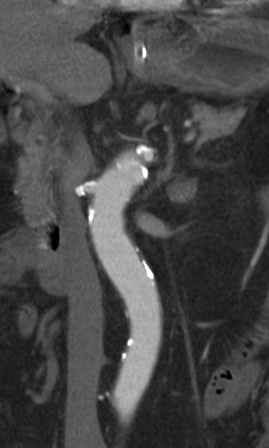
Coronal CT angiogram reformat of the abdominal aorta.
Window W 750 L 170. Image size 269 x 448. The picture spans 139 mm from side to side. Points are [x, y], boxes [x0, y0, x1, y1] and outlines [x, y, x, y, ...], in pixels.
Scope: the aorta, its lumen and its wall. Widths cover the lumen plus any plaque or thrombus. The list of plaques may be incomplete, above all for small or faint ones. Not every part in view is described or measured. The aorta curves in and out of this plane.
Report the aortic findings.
Abdominal aorta outline [138, 140, 154, 149, 153, 169, 125, 201, 122, 214, 156, 282, 164, 331, 147, 383, 131, 413, 121, 415, 115, 388, 128, 351, 129, 320, 89, 238, 91, 197, 79, 194, 79, 185, 94, 181, 123, 146]: single lumen, without aneurysm or stenosis, greatest width here about 21 mm. Contrast-filled lumen: outline [130, 152, 142, 164, 143, 181, 130, 189, 121, 209, 122, 230, 144, 275, 153, 281, 160, 337, 147, 383, 131, 413, 122, 415, 114, 401, 115, 388, 132, 345, 131, 317, 94, 242, 90, 225, 96, 195, 89, 187]. Non-calcified plaque or thrombus: [112, 165]; [126, 150]; [149, 165]. Calcified plaque: [81, 188]; [90, 217]; [130, 342]; [139, 151]; [145, 172]; [150, 274].